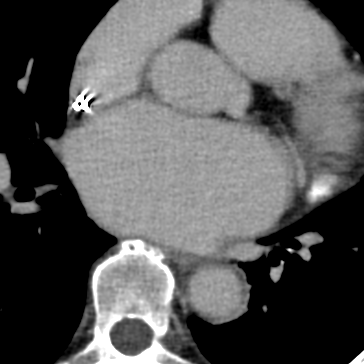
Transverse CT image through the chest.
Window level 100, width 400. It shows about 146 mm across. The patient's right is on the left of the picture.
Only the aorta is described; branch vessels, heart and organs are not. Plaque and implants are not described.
The image passes through the proximal ascending aorta and descending thoracic aorta.
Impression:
This is a venous-phase CT. Attenuation in the aorta is near 140 HU. No aneurysm or dissection.